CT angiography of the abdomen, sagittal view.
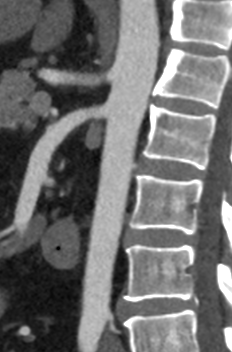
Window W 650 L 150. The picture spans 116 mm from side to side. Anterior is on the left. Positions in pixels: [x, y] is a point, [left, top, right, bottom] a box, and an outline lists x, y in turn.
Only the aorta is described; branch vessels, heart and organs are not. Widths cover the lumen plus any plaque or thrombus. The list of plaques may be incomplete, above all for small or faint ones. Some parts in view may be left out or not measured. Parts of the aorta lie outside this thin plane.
Findings:
Aorta from the descending thoracic part to the abdominal part outline [122, 0, 153, 0, 158, 43, 156, 63, 132, 148, 132, 166, 109, 278, 108, 318, 102, 329, 81, 329, 87, 262, 109, 120, 103, 115, 102, 106, 113, 90, 114, 84, 107, 75, 117, 59]: normal, greatest width here about 20 mm.
Summary:
Normal aorta here.